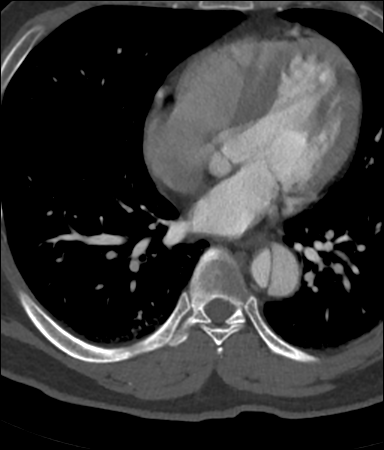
CT angiogram of the chest, axial slice.
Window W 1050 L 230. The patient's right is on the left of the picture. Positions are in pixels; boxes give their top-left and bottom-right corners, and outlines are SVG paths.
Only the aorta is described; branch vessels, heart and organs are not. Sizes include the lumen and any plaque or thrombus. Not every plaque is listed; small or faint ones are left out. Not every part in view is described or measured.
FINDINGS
Descending aorta outline M273 245H280L287 249L296 261L297 283L286 294H270L269 290L266 287H261L252 275L251 267L254 258L263 249L270 248Z: dissection, with two lumens. True lumen: outline M265 248L269 249L270 253L269 278L267 284L261 287L255 281L251 267L254 258Z, along the right wall. False lumen: outline M273 245H280L287 249L296 261L297 283L286 294L269 293V285L272 282L270 266L273 261Z, on the left side, about 330 HU.
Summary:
Dissection of the descending aorta.